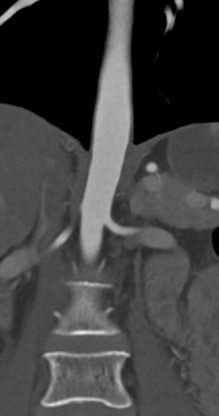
CT angiogram of the abdomen, coronal view.
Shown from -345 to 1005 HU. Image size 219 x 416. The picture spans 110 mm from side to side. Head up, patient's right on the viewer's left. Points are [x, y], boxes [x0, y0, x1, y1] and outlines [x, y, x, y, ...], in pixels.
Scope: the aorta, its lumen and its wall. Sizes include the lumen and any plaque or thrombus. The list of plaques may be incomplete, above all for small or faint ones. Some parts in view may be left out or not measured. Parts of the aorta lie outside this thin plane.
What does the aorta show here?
Aorta from the descending thoracic part to the abdominal part: outline [117, 0, 127, 0, 124, 25, 126, 33, 124, 35, 126, 51, 124, 56, 130, 112, 127, 142, 108, 207, 108, 219, 100, 228, 100, 237, 95, 251, 87, 254, 82, 243, 82, 205, 93, 160, 97, 107, 101, 81, 108, 52, 111, 49]
- finding: no aneurysm, dissection or stenosis
- size: up to about 16 mm wide on this picture